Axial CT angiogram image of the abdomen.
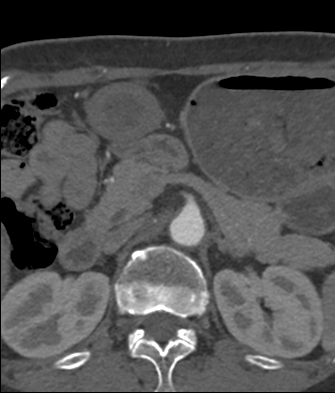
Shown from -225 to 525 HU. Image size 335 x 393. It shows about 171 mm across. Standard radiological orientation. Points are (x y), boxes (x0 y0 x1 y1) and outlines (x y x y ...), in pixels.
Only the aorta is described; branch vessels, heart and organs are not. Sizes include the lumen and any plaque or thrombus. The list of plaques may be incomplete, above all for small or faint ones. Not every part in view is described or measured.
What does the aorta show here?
Abdominal aorta outline (182 212 197 214 202 220 202 235 194 243 181 243 173 237 173 221): no aneurysm, dissection or stenosis, 17 x 16 mm.